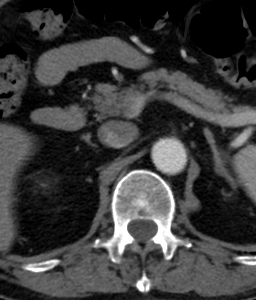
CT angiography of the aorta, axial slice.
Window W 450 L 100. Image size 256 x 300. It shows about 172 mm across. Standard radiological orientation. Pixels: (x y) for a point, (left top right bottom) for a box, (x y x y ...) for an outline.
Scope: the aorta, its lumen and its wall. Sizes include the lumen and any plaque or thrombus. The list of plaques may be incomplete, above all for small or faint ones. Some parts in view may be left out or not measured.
FINDINGS
Aorta (153 140 185 171): single lumen, without aneurysm or stenosis, 23 x 21 mm.
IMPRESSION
No aneurysm, dissection or stenosis here.